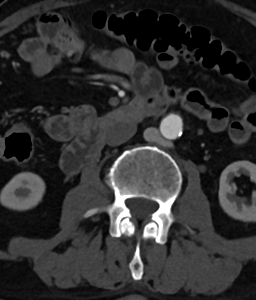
Axial CT angiogram image of the abdomen.
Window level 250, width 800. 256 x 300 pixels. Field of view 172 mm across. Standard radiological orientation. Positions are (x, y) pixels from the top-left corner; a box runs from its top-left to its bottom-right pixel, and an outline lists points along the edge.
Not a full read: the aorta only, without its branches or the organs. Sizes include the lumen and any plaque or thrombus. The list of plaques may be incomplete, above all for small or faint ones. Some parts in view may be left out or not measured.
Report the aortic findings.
Abdominal aorta: (160, 114)-(184, 138)
- finding: not aneurysmal, dissected or narrowed
- size: measuring 17 by 16 mm
- patent lumen: near 380 HU
- wall calcification: (180, 133), on the left posterior side